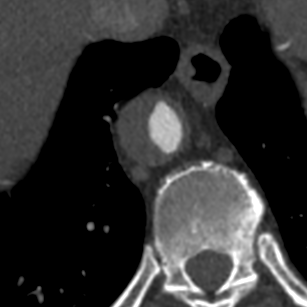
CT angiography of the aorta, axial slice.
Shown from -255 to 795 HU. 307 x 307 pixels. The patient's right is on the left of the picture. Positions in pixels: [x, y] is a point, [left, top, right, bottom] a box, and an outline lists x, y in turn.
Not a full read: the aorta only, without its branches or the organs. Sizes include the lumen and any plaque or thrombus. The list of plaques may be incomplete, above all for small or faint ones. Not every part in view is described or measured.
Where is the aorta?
[121, 99, 182, 154].
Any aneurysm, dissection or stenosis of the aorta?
Dissection, with two lumens.
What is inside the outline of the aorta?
True lumen: outline [158, 102, 163, 102, 177, 116, 181, 127, 180, 141, 169, 152, 153, 142, 148, 127, 148, 119], on the left side, near 520 HU. False lumen: outline [138, 99, 155, 101, 147, 119, 147, 134, 159, 148, 156, 154, 138, 154, 121, 137, 121, 116], along the right wall, about 40 HU.